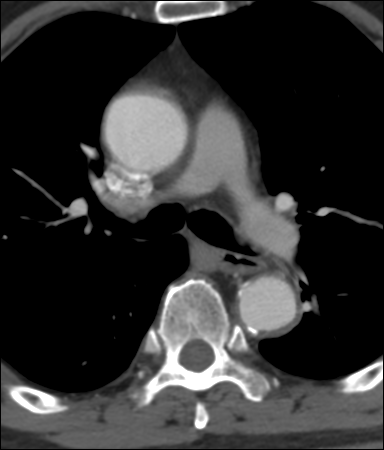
Transverse CT angiography image through the chest.
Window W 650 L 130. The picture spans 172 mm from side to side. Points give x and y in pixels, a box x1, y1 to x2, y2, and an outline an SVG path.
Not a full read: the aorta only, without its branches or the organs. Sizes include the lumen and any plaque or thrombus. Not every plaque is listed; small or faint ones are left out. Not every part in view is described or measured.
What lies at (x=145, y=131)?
Contrast-filled lumen of the ascending aorta.
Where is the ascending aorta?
x1=105 y1=95 x2=185 y2=170.
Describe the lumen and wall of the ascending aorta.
Contrast-filled lumen: about 270 HU.
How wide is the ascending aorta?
37 x 33 mm.
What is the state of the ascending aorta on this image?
Slightly wide (borderline), with no dissection or stenosis.
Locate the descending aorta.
x1=236 y1=275 x2=300 y2=335.
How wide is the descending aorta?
About 28 mm across.
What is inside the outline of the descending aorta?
Contrast-filled lumen: outline M261 278L279 279L293 294V317L287 323L272 329H260L251 323L240 305L243 291L248 284H253Z. Non-calcified wall material: outline M290 321H293V324L284 332L261 335V330L277 329Z, along the posterior wall.
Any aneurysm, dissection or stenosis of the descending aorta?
No aneurysm, dissection or stenosis.